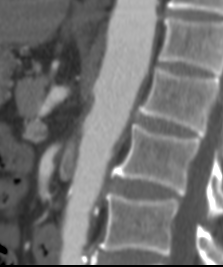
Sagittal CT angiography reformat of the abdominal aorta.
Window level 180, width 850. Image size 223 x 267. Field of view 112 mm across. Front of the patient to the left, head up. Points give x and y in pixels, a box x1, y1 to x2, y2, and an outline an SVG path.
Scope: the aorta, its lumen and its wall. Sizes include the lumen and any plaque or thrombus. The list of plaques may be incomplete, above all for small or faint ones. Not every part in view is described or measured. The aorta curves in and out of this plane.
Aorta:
Aorta from the descending thoracic part to the abdominal part outline M116 0H161L158 28L119 148L111 150L114 160L106 164L98 194L102 205L87 242L86 264H60L64 225L60 222L68 205L64 199L73 181L85 117L95 100L92 89L103 65Z: not aneurysmal, dissected or narrowed, greatest width here about 23 mm. Non-calcified plaque or thrombus: (x=85, y=250); (x=92, y=218); (x=117, y=145). Calcified plaque: (x=84, y=258).
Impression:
No aneurysm, dissection or stenosis here. Atherosclerosis, with calcified plaque and non-calcified plaque or thrombus.